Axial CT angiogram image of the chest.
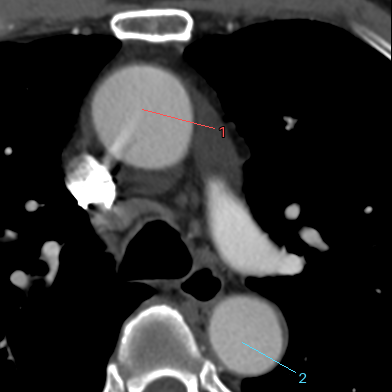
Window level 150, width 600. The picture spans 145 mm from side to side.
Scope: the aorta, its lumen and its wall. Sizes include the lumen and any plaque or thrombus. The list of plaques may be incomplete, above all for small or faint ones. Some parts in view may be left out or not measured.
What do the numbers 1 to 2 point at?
1. Lumen of the ascending aorta.
2. Lumen of the descending thoracic aorta.
Borderline calibre of the ascending aorta. Atherosclerosis, with non-calcified plaque or thrombus.